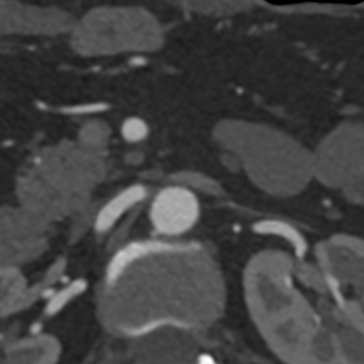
Axial CT angiography image of the abdomen.
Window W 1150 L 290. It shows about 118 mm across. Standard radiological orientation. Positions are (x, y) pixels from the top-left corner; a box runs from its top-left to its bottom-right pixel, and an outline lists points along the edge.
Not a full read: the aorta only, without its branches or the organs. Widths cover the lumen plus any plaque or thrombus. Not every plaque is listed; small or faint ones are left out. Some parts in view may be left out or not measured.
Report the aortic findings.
Abdominal aorta (151, 187)-(197, 233): unremarkable, measuring 17 by 15 mm.